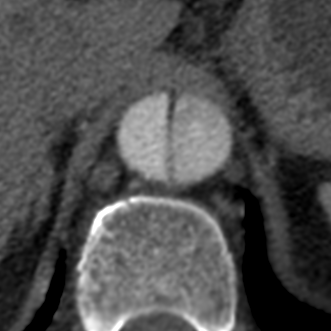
CT angiogram of the aorta, axial slice.
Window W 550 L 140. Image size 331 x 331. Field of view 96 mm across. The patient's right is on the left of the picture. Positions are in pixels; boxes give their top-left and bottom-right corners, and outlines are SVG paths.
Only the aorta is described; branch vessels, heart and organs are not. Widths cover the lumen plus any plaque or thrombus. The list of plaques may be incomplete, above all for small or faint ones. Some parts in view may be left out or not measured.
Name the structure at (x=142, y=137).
True lumen of the aorta.
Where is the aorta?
Outline M147 100H159L167 115L175 120L189 116L198 107H208L226 123V156L200 177L148 175L140 170L124 154L122 125L126 116Z.
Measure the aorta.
32 x 22 mm.
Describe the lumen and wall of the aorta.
True lumen: outline M147 100H159L164 105V124L160 127L164 142L162 175H148L140 170L124 154L122 145L126 116Z, along the right wall, about 230 HU. False lumen: outline M200 109L208 111L209 120L217 116L225 122L226 156L200 177H176L174 126L192 120Z, on the left side, about 210 HU.
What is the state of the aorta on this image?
Dissection, with two lumens.